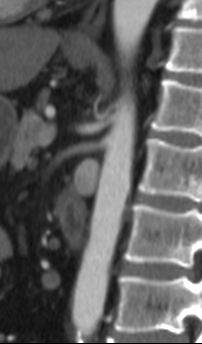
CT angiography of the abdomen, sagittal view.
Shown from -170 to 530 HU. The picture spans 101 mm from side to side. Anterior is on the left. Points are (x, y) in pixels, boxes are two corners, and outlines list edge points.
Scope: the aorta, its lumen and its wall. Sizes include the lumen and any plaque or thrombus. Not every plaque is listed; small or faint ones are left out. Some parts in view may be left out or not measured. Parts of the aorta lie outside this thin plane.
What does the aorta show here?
Descending aorta (115, 0)-(156, 50): no aneurysm, dissection or stenosis, only partly in this plane.
Abdominal aorta outline (120, 99) (127, 99) (132, 104) (130, 184) (107, 267) (99, 330) (91, 342) (77, 342) (72, 327) (74, 295) (89, 245) (107, 152) (105, 140) (114, 127) (108, 122) (116, 113): not aneurysmal, dissected or narrowed, only partly in this plane. Non-calcified wall material: (89, 338), near 80 HU.